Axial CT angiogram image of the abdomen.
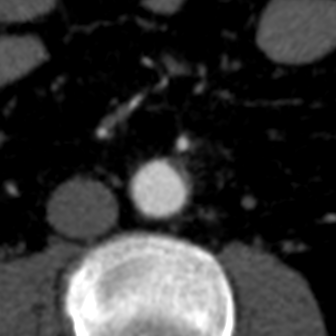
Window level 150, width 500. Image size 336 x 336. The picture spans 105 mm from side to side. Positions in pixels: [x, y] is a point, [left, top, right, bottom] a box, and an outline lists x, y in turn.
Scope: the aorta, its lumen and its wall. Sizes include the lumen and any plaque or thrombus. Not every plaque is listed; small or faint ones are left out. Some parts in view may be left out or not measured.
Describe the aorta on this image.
[{"segment": "abdominal aorta", "location": "[136, 163, 184, 214]", "finding": "no aneurysm, dissection or stenosis", "size": "16 x 15 mm", "lumen": "about 260 HU"}]